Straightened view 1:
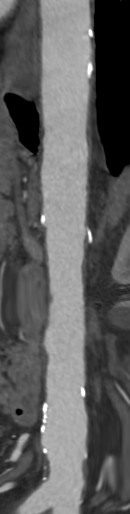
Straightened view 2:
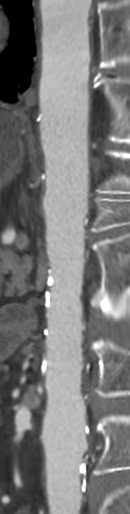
Straightened (curved planar) CT angiogram reformats of the aorta in two planes at right angles.
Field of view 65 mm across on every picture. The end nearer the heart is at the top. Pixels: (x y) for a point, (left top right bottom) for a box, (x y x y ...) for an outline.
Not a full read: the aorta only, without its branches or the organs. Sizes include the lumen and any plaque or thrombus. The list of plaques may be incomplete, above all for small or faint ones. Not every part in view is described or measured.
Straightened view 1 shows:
Aorta from the descending thoracic part to the abdominal part (31 0 93 513): single lumen, without aneurysm or stenosis, up to about 26 mm wide on this picture. Wall calcification: (43 218); (45 407); (83 392); (89 233); (90 31); (90 67).
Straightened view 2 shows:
Aorta from the descending thoracic part to the abdominal part (39 0 92 513): no aneurysm, dissection or stenosis, up to about 24 mm wide on this picture. Non-calcified wall material: (83 384); (85 350). Wall calcification: (47 295); (50 281); (82 467).
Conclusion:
No aneurysm, dissection or stenosis here. Atherosclerosis, with calcified and non-calcified wall material.